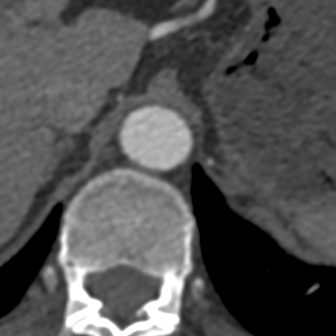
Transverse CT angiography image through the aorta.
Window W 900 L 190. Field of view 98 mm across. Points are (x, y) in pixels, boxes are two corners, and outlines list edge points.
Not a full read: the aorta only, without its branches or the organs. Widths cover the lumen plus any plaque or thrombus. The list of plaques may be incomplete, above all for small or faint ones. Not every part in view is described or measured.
FINDINGS
Aorta (121, 107)-(191, 168): no aneurysm, dissection or stenosis, measuring 21 by 18 mm.
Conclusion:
No aneurysm, dissection or stenosis here.